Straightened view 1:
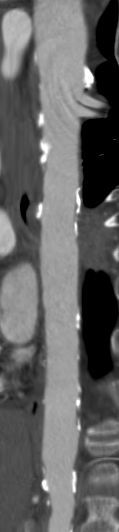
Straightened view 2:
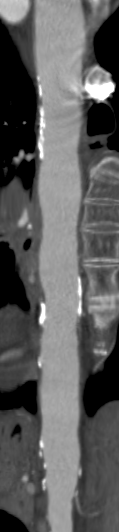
Straightened (curved planar) CT angiogram reformats of the aorta in two planes at right angles.
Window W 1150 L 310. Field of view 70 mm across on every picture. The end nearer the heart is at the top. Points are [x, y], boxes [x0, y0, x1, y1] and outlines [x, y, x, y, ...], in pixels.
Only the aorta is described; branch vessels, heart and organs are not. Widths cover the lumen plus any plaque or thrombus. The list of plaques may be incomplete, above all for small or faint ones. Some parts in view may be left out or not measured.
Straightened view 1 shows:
Aorta from the ascending part to the abdominal part [33, 0, 94, 531]: single lumen, without aneurysm or stenosis, greatest width here about 29 mm. Patent lumen: [67, 31]. Non-calcified plaque or thrombus: [42, 372]; [48, 509]; [77, 468]. Wall calcification: [40, 207]; [43, 158]; [77, 317]; [78, 200]; [78, 402]; [89, 76].
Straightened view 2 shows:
Aorta from the ascending part to the abdominal part [35, 0, 85, 531]: single lumen, without aneurysm or stenosis, greatest width here about 29 mm. Non-calcified plaque or thrombus: [40, 418]; [42, 470]. Wall calcification: [40, 147]; [42, 316]; [79, 290].
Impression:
No aneurysm, dissection or stenosis here. Atherosclerosis, with calcified plaque and non-calcified plaque or thrombus.